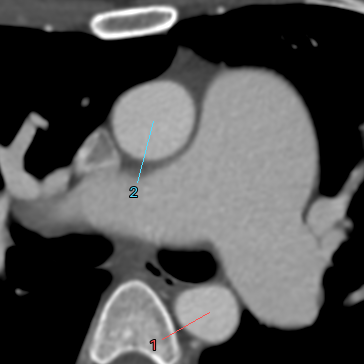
CT angiography of the chest, axial slice.
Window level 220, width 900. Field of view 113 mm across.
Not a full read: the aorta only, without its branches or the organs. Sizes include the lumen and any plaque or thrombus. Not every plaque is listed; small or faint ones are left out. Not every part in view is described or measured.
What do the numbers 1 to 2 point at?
1. Lumen of the descending aorta.
2. Lumen of the ascending aorta.
Normal aorta here.